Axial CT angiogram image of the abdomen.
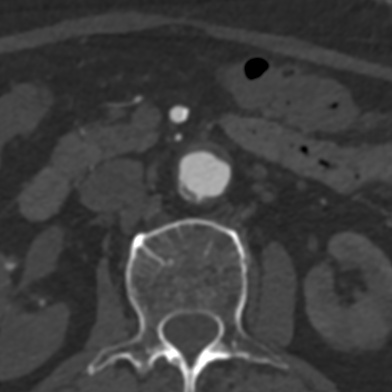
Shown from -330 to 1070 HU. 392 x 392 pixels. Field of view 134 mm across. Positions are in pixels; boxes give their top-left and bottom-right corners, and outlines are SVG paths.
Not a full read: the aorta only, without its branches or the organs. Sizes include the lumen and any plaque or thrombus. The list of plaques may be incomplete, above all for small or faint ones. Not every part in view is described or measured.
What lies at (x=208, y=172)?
Contrast-filled lumen of the abdominal aorta.
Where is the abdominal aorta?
x1=175 y1=142 x2=231 y2=197.
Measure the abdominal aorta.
21 x 18 mm.
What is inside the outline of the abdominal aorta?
Contrast-filled lumen: (x=208, y=172). Non-calcified plaque or thrombus: outline M200 142L221 144L229 152L231 163L226 164L205 150L192 152L191 148Z, on the left anterior side, about 50 HU.
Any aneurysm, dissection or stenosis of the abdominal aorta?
No aneurysm, dissection or stenosis.